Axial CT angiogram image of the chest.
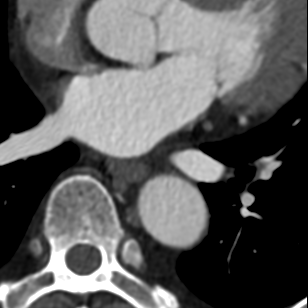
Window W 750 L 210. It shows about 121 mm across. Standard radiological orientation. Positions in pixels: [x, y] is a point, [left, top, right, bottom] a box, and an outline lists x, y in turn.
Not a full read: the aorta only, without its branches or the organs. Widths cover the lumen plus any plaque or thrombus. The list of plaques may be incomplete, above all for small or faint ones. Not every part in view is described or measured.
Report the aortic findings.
Descending thoracic aorta outline [161, 175, 178, 177, 188, 182, 202, 198, 205, 224, 198, 237, 186, 246, 162, 242, 141, 220, 141, 190, 148, 181]: normal, measuring 30 by 25 mm.